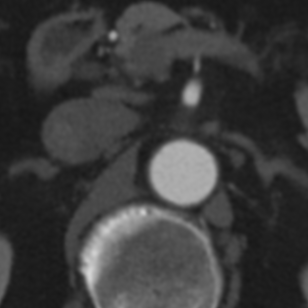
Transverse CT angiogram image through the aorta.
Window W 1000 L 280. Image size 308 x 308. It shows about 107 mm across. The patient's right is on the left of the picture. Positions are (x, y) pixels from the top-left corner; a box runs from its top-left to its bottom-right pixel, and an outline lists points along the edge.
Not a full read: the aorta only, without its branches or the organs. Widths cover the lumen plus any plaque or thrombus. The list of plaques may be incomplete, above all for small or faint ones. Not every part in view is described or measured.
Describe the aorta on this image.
[{"segment": "aorta", "location": "(148, 139)-(216, 205)", "finding": "not aneurysmal, dissected or narrowed", "size": "measuring 24 by 23 mm", "contrast-filled lumen": "about 450 HU"}]